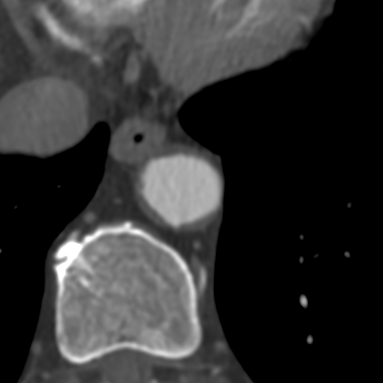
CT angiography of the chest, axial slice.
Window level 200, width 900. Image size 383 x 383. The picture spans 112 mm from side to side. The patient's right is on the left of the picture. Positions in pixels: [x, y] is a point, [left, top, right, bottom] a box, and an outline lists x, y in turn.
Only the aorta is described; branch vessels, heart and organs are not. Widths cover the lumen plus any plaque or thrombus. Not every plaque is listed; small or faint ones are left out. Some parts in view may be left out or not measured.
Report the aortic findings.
Descending thoracic aorta: [141, 156, 220, 224]
- finding: no aneurysm, dissection or stenosis
- size: measuring 24 by 20 mm